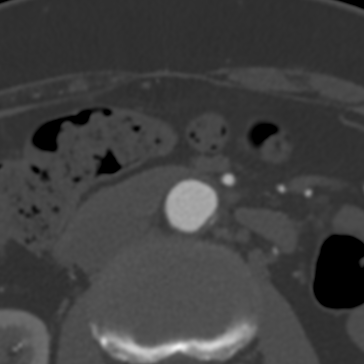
Axial CT angiogram image of the abdomen.
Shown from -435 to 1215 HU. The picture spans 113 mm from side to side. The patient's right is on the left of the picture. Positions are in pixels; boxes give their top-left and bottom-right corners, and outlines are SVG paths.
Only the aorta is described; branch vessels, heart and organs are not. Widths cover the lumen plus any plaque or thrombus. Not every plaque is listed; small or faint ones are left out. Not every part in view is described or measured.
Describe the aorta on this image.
[{"segment": "abdominal aorta", "location": "x1=165 y1=180 x2=220 y2=235", "finding": "no aneurysm, dissection or stenosis", "size": "18 x 17 mm"}]